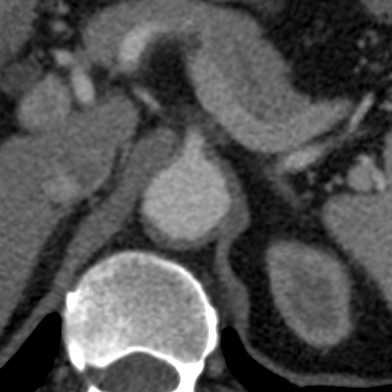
Transverse CT angiogram image through the aorta.
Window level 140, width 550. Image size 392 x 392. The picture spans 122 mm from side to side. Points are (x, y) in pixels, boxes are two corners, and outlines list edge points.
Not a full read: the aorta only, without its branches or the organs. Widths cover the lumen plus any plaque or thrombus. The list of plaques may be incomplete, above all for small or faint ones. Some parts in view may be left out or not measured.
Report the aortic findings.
Aorta (145, 155)-(228, 236): no aneurysm, dissection or stenosis, diameter about 25 mm. Contrast-filled lumen: about 200 HU.